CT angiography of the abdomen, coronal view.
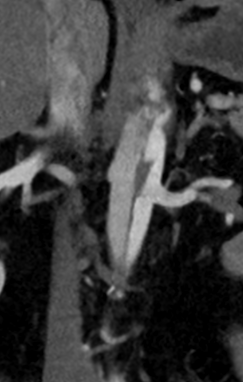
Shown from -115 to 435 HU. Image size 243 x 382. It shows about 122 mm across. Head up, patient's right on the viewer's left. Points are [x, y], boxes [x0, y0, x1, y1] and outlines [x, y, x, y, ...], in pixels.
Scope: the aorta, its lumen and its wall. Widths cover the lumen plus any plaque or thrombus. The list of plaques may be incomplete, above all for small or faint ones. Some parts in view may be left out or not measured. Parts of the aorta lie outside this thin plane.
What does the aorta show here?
Abdominal aorta: [108, 108, 168, 265]
- finding: dissection
- size: up to about 24 mm wide on this picture
- true lumen: [123, 174]
- false lumen: [156, 154], about 280 HU
- non-calcified plaque or thrombus: outline [140, 160, 150, 162, 151, 165, 140, 194, 132, 203, 133, 180]